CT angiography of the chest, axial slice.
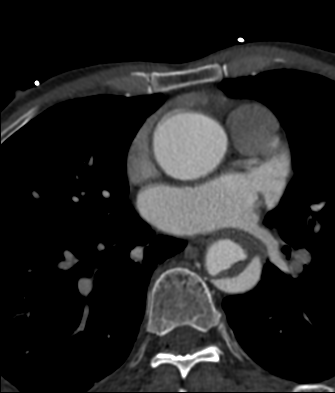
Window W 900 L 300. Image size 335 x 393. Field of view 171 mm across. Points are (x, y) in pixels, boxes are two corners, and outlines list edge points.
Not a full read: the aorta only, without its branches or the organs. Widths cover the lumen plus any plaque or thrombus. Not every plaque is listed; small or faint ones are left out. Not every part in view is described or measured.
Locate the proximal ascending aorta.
(153, 109)-(227, 180).
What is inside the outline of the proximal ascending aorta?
Lumen: near 440 HU.
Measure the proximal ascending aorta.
About 38 mm across.
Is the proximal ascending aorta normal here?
Borderline in width, below aneurysm size; no dissection or stenosis.
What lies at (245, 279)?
False lumen of the descending thoracic aorta.
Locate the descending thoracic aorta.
(206, 238)-(260, 292).
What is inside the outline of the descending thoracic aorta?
True lumen: outline (221, 238) (228, 238) (236, 242) (245, 251) (247, 257) (244, 260) (236, 261) (227, 269) (210, 274) (206, 269) (207, 248), along the right anterior wall, near 440 HU. False lumen: (245, 279), on the left posterior side, near 410 HU.
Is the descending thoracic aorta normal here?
Dissection, with two lumens.
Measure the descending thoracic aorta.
Measuring 31 by 25 mm.
The ascending aorta is spared here and on the rest of the scan: Stanford type B.